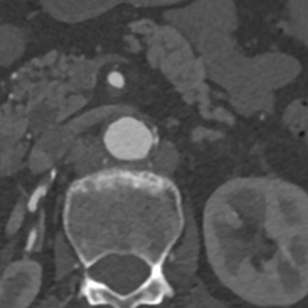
CT angiogram of the abdomen, axial slice.
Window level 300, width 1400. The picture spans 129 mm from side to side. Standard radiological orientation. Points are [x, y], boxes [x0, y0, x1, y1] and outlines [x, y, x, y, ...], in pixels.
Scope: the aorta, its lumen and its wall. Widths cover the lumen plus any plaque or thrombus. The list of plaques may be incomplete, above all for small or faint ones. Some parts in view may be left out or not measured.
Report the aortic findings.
Abdominal aorta [104, 115, 158, 159]: no aneurysm, dissection or stenosis, measuring 23 by 19 mm. Patent lumen: near 520 HU.